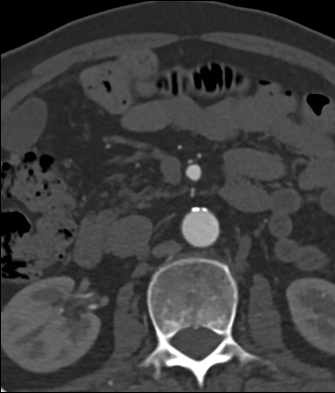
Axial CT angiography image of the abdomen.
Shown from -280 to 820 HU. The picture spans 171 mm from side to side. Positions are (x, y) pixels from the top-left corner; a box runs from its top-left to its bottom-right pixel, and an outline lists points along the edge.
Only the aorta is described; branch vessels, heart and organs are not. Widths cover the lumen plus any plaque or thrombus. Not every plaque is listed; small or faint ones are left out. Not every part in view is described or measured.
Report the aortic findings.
Abdominal aorta (183, 207)-(218, 245): single lumen, without aneurysm or stenosis, diameter about 19 mm. Lumen: near 430 HU. Calcified plaque: (195, 209), on the anterior side.